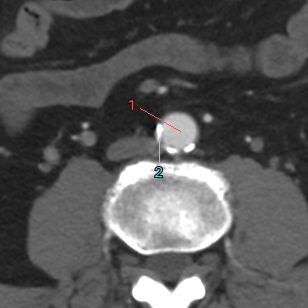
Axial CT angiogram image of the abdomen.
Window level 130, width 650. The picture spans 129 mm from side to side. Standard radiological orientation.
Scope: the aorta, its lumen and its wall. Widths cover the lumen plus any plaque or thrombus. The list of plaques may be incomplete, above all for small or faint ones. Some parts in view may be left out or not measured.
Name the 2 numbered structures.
1. Contrast-filled lumen of the abdominal aorta.
2. Calcified plaque in the abdominal aorta.
No aneurysm, dissection or stenosis here. Atherosclerosis, with calcified plaque.